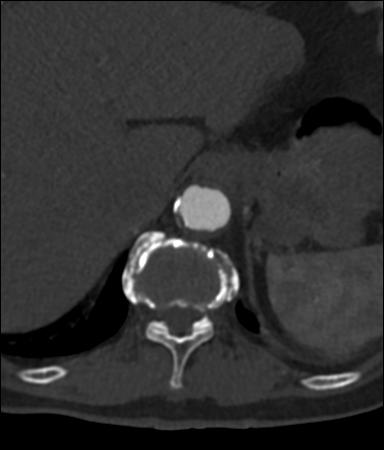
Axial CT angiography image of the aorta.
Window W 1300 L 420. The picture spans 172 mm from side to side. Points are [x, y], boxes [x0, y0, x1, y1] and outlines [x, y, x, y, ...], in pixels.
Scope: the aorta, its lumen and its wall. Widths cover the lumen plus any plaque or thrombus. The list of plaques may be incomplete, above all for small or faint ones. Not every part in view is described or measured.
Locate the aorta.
Outline [191, 186, 212, 189, 225, 196, 230, 207, 230, 222, 220, 234, 211, 237, 192, 237, 173, 220, 170, 209, 171, 197].
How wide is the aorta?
28 x 23 mm.
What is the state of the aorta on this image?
No aneurysm, dissection or stenosis.
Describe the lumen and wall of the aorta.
Lumen: outline [191, 186, 212, 189, 225, 196, 228, 202, 228, 218, 223, 225, 213, 230, 189, 227, 179, 211, 179, 205, 180, 197], near 580 HU. Non-calcified plaque or thrombus: outline [184, 227, 210, 231, 224, 227, 224, 230, 216, 236, 192, 237, 183, 231], along the posterior wall, about 50 HU. Calcified plaque: [176, 204], on the right side.